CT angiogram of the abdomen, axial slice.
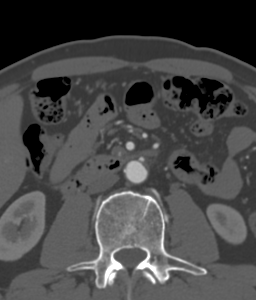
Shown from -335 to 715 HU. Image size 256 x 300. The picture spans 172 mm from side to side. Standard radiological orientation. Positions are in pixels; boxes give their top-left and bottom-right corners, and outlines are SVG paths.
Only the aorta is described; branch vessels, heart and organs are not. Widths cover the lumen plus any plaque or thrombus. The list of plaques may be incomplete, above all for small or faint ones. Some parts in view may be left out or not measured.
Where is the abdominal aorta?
x1=124 y1=160 x2=150 y2=186.
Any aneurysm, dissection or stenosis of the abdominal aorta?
Single lumen, without aneurysm or stenosis.
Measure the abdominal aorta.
20 x 16 mm.
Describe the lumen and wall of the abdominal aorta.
Patent lumen: outline M132 160H139L147 171L146 177L138 183L129 180L124 171L127 164Z, about 400 HU.